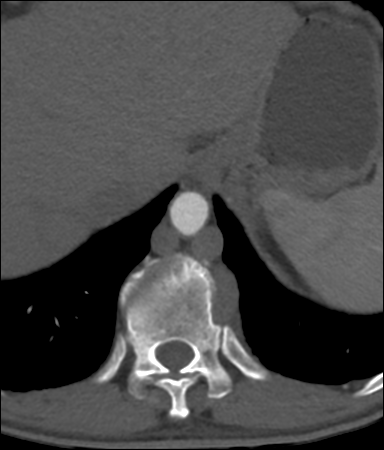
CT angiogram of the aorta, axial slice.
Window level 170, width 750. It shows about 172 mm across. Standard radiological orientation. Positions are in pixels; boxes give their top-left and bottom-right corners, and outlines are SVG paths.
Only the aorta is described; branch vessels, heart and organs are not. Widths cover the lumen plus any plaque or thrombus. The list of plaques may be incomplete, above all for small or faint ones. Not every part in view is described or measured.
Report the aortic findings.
Aorta: outline M183 192H195L207 202V217L194 234H183L171 221L170 207Z
- finding: no aneurysm, dissection or stenosis
- size: measuring 20 by 17 mm